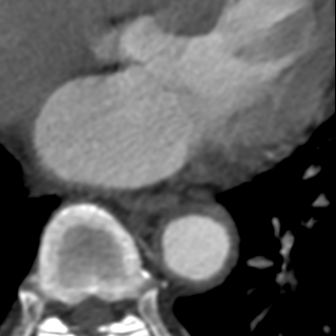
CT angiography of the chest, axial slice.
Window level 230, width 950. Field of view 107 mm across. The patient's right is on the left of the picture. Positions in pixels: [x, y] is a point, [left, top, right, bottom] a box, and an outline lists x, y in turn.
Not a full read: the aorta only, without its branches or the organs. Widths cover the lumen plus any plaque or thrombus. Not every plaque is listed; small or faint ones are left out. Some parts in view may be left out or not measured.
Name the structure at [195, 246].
Contrast-filled lumen of the descending thoracic aorta.
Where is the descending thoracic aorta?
[153, 202, 236, 287].
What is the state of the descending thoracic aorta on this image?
No aneurysm, dissection or stenosis.
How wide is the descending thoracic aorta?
Measuring 28 by 27 mm.
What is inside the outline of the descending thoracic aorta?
Contrast-filled lumen: outline [185, 216, 208, 216, 226, 230, 228, 254, 221, 268, 206, 278, 195, 280, 182, 276, 163, 259, 165, 228], near 470 HU. Non-calcified plaque or thrombus: [196, 210], nearly circumferential.